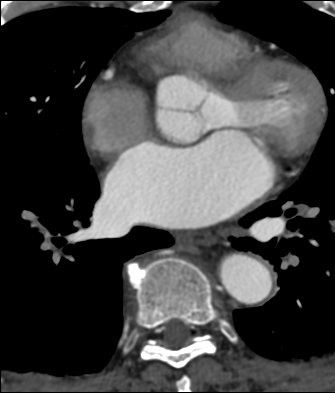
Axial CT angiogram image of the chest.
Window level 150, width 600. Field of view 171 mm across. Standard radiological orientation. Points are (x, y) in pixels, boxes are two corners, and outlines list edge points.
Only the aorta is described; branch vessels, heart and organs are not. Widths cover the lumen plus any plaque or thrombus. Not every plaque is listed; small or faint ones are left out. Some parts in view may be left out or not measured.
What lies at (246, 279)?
Contrast-filled lumen of the descending thoracic aorta.
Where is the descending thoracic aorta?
Outline (234, 255) (254, 259) (268, 272) (269, 291) (260, 300) (244, 302) (237, 299) (225, 286) (223, 265).
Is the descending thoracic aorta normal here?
No aneurysm, dissection or stenosis.
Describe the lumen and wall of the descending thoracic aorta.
Contrast-filled lumen: near 300 HU.
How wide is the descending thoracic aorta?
About 22 mm wide, cut at a slant.